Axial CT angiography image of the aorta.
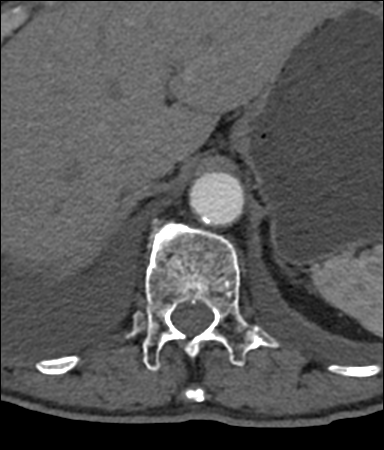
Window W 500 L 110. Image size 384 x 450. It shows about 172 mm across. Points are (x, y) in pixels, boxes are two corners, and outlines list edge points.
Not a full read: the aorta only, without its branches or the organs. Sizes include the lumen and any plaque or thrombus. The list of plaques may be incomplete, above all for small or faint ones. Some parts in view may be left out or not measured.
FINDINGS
Aorta outline (213, 173) (227, 174) (242, 191) (240, 212) (222, 224) (207, 224) (201, 221) (191, 205) (191, 193) (195, 183) (204, 174): not aneurysmal, dissected or narrowed, measuring 24 by 23 mm. Contrast-filled lumen: near 210 HU. Calcified plaque: (206, 220), along the right posterior wall.
Summary:
No aneurysm, dissection or stenosis here. Atherosclerosis, with calcified plaque.